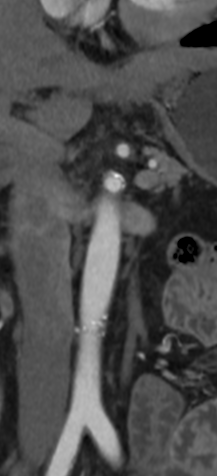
Coronal CT angiogram reformat of the abdominal aorta.
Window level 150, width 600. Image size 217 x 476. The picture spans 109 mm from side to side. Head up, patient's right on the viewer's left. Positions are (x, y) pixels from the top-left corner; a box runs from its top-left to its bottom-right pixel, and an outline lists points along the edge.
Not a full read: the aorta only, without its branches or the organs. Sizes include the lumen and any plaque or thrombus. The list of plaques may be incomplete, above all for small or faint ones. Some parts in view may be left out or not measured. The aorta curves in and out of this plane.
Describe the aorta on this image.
Abdominal aorta: outline (103, 205) (113, 208) (118, 235) (113, 280) (102, 310) (106, 318) (98, 320) (102, 325) (93, 332) (101, 334) (93, 342) (97, 398) (109, 425) (66, 425) (86, 342) (83, 301) (88, 253)
- finding: not aneurysmal, dissected or narrowed
- size: up to about 14 mm wide on this picture